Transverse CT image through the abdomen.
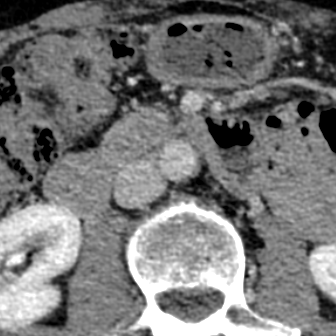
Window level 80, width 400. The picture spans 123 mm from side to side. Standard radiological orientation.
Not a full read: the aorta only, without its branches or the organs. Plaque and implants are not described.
Aortic parts shown: abdominal aorta.
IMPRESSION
This is a venous-phase CT. The aortic blood measures about 160 HU. No aneurysm or dissection.